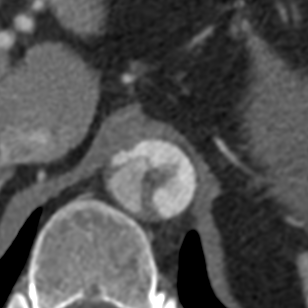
Transverse CT angiogram image through the aorta.
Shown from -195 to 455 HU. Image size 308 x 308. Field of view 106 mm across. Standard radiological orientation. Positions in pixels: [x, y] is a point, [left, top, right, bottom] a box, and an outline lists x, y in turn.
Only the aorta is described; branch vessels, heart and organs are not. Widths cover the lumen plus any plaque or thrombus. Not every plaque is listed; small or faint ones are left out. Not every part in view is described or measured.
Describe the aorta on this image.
Aorta [112, 140, 196, 219]: dissection, with two lumens, measuring 29 by 27 mm. True lumen: outline [118, 171, 130, 172, 130, 181, 136, 184, 137, 211, 132, 211, 115, 194, 121, 187, 120, 184, 112, 186], on the right side, about 180 HU. False lumen: [174, 197], along the left posterior wall, near 270 HU. Non-calcified plaque or thrombus: outline [161, 165, 169, 169, 174, 167, 175, 175, 153, 193, 152, 201, 160, 218, 149, 219, 138, 213, 141, 208, 138, 180, 149, 166], on the posterior side.